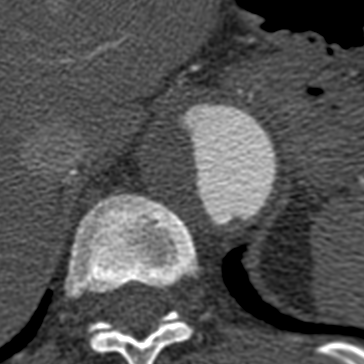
Axial CT angiography image of the aorta.
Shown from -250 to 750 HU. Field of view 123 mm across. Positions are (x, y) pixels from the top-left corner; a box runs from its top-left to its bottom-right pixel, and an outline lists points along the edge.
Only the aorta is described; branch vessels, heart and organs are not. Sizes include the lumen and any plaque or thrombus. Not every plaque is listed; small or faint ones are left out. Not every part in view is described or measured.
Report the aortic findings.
Aorta (153, 103)-(275, 223): aneurysmal dilatation, measuring 43 by 40 mm. Lumen: outline (197, 105) (225, 105) (238, 109) (260, 127) (259, 132) (263, 132) (271, 144) (275, 158) (273, 187) (259, 209) (245, 218) (233, 215) (216, 222) (204, 207) (197, 184) (194, 133) (186, 123) (186, 112), along the left wall. Non-calcified wall material: outline (179, 111) (185, 112) (184, 122) (192, 132) (194, 168) (197, 170) (195, 183) (203, 207) (211, 216) (210, 223) (199, 223) (177, 211) (161, 191) (153, 173) (157, 137) (165, 123), on the right side, near 50 HU.